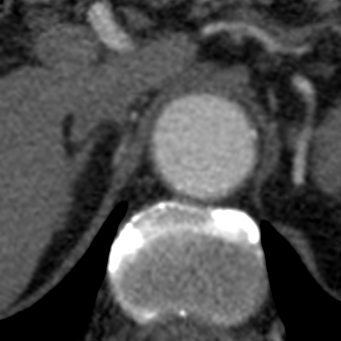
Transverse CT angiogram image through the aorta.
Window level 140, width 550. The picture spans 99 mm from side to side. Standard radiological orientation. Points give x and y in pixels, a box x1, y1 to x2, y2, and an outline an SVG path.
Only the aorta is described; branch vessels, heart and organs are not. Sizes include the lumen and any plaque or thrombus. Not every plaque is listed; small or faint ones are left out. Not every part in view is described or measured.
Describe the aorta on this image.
[{"segment": "aorta", "location": "x1=154 y1=95 x2=252 y2=197", "finding": "not aneurysmal, dissected or narrowed", "size": "diameter about 30 mm", "contrast-filled lumen": "near 220 HU"}]